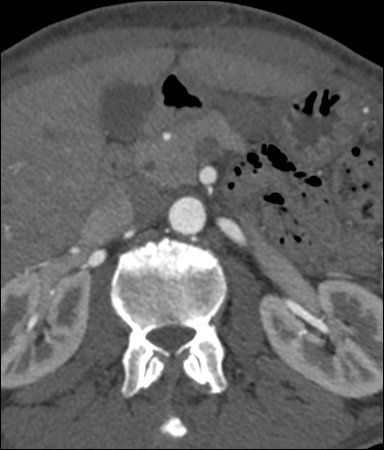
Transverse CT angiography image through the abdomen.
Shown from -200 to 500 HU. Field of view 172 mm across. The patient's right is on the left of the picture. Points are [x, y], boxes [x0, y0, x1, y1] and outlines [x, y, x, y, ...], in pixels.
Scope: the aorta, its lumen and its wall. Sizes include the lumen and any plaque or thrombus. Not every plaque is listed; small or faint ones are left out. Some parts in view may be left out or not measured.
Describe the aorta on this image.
Abdominal aorta [170, 198, 204, 233]: not aneurysmal, dissected or narrowed, measuring 16 by 16 mm.